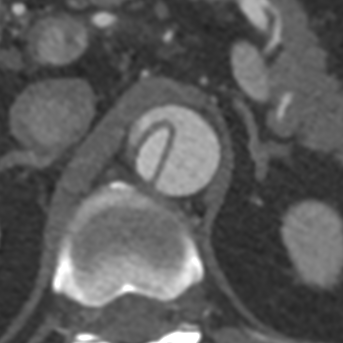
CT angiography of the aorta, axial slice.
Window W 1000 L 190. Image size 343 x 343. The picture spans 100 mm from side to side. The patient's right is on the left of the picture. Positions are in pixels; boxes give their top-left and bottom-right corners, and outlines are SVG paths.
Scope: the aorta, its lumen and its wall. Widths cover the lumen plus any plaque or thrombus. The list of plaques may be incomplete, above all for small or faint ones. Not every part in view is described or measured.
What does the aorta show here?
Aorta x1=136 y1=107 x2=218 y2=194: dissected, with a true and a false lumen, about 25 mm across. True lumen: outline M161 128H167L165 147L153 175L146 180L138 172L140 147Z, on the right side. False lumen: (x=192, y=158), about 340 HU.